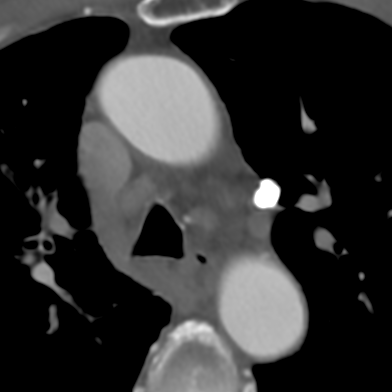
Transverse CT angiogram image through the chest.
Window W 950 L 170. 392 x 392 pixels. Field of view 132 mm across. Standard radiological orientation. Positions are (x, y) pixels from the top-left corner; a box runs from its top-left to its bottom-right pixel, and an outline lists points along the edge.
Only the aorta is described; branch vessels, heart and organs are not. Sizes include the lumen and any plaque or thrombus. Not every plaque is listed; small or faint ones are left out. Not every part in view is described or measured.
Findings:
Ascending aorta outline (132, 57) (174, 59) (200, 79) (214, 111) (214, 137) (200, 157) (188, 161) (153, 157) (137, 147) (108, 116) (102, 104) (104, 77) (120, 61): not aneurysmal, dissected or narrowed, short axis about 32 mm (oblique cut). Contrast-filled lumen: about 370 HU.
Descending aorta outline (245, 259) (271, 265) (285, 275) (297, 293) (301, 329) (297, 337) (277, 353) (245, 350) (223, 322) (223, 281) (227, 273): no aneurysm, dissection or stenosis, short axis about 26 mm (oblique cut).
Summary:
No aneurysm, dissection or stenosis here.